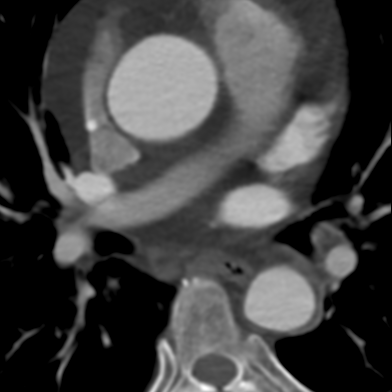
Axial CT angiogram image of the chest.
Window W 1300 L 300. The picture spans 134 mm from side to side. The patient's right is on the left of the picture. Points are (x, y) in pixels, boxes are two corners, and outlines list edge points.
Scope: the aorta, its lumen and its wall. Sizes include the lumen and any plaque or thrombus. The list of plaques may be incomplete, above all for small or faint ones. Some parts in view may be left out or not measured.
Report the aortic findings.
Ascending aorta outline (159, 34) (181, 36) (196, 44) (212, 60) (216, 68) (216, 94) (209, 113) (183, 135) (171, 139) (141, 139) (115, 123) (107, 107) (107, 86) (121, 56) (141, 40): borderline calibre; not dissected or narrowed, diameter about 37 mm. Patent lumen: about 530 HU.
Descending aorta outline (276, 266) (295, 270) (313, 290) (311, 317) (302, 326) (289, 331) (263, 328) (249, 312) (249, 285) (261, 272): no aneurysm, dissection or stenosis, 23 x 22 mm. Patent lumen: near 520 HU.